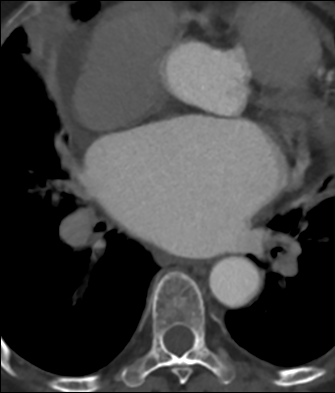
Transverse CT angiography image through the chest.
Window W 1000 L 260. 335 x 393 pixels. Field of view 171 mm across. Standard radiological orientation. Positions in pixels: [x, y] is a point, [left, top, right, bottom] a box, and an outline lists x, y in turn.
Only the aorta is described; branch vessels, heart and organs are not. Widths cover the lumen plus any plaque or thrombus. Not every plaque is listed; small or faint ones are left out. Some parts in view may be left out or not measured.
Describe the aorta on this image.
Proximal ascending aorta [187, 69]: no dissection or stenosis seen.
Descending aorta [211, 258, 257, 303]: single lumen, without aneurysm or stenosis, measuring 24 by 23 mm.